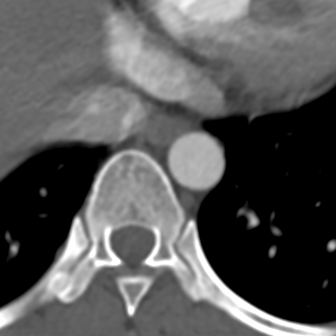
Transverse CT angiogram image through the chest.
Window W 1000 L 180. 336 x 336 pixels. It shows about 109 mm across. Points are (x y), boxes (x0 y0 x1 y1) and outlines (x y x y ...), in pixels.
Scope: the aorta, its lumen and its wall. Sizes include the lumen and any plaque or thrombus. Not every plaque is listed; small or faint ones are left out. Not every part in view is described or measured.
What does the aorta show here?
[{"segment": "descending aorta", "location": "outline (184 135 205 135 220 150 222 170 204 188 181 183 171 171 171 148)", "finding": "normal", "size": "about 18 mm across", "contrast-filled lumen": "about 370 HU"}]